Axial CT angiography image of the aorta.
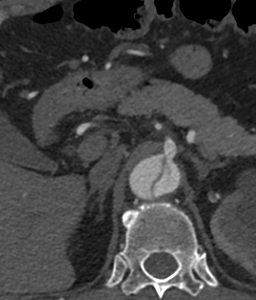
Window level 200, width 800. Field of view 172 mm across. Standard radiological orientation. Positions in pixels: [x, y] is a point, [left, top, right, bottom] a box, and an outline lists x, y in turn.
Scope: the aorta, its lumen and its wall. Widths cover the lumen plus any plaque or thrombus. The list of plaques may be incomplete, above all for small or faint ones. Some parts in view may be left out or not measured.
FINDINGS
Aorta [130, 154, 179, 197]: dissection, 35 x 27 mm. True lumen: outline [166, 154, 171, 156, 171, 161, 179, 172, 178, 183, 171, 191, 155, 196, 153, 193, 155, 184, 162, 177, 164, 168, 169, 168], on the left side, near 290 HU. False lumen: outline [158, 155, 162, 155, 159, 159, 161, 167, 156, 178, 151, 182, 149, 187, 150, 195, 149, 197, 139, 196, 132, 189, 130, 183, 131, 174, 141, 161], along the right wall, near 290 HU.
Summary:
Dissection of the aorta.